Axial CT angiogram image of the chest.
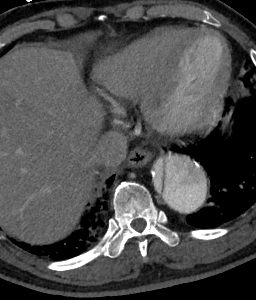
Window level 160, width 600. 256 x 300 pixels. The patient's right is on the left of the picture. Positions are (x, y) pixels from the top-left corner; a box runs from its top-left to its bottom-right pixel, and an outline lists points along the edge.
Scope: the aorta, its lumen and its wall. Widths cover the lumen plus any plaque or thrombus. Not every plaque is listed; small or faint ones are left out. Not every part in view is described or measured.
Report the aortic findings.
Descending aorta (150, 152)-(206, 213): dissected, with a true and a false lumen. True lumen: outline (161, 155) (166, 157) (163, 162) (163, 176) (159, 193) (155, 189) (154, 182) (152, 181) (152, 177) (155, 174) (152, 168) (154, 162), on the right anterior side. False lumen: (182, 178), about 230 HU. Wall calcification: (153, 172), on the right side.